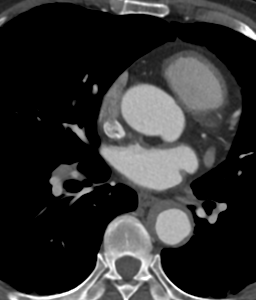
CT angiogram of the chest, axial slice.
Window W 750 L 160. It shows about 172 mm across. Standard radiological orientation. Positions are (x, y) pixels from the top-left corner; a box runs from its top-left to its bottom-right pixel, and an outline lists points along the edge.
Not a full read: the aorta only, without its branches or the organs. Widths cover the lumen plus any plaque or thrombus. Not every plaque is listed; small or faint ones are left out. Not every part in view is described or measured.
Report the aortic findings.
Proximal ascending aorta outline (138, 85) (150, 85) (161, 90) (171, 97) (180, 108) (183, 115) (183, 127) (174, 140) (167, 141) (158, 134) (145, 134) (138, 131) (124, 118) (121, 111) (122, 97) (129, 89): no aneurysm, dissection or stenosis, about 32 mm wide, cut at a slant. Lumen: near 310 HU.
Descending aorta outline (160, 200) (172, 200) (179, 203) (190, 212) (192, 216) (191, 234) (186, 240) (173, 244) (165, 244) (159, 241) (150, 232) (149, 213) (153, 206): non-enhancing wall thickening beside the lumen, measuring 32 by 29 mm. Lumen: (172, 226), taking 60% of the vessel's area, about 310 HU. Wall thickening: outline (160, 200) (172, 200) (186, 208) (192, 216) (192, 224) (190, 224) (188, 216) (182, 210) (178, 208) (165, 209) (156, 217) (154, 225) (157, 235) (156, 238) (149, 230) (149, 213) (153, 206), along the right anterior wall, about 70 HU.